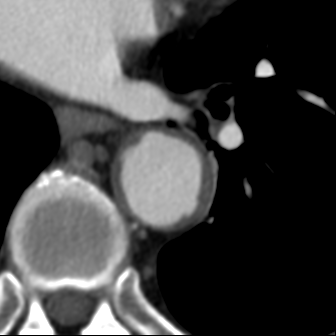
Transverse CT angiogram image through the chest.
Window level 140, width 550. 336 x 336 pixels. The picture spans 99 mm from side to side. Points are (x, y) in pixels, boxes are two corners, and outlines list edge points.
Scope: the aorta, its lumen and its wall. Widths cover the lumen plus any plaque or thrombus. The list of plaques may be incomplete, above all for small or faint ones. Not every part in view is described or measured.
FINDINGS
Descending thoracic aorta (112, 130)-(208, 226): no aneurysm, dissection or stenosis, diameter about 29 mm. Contrast-filled lumen: outline (160, 132) (195, 149) (201, 162) (201, 185) (197, 198) (175, 222) (153, 226) (132, 212) (123, 191) (121, 171) (130, 149), near 250 HU. Non-calcified plaque or thrombus: outline (146, 130) (155, 134) (132, 145) (124, 158) (120, 171) (124, 198) (120, 200) (112, 183) (114, 155) (126, 139), on the right anterior side; outline (204, 167) (208, 169) (206, 203) (194, 219) (181, 224) (179, 220) (198, 198), on the left posterior side.
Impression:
No aneurysm, dissection or stenosis here. Atherosclerosis, with non-calcified plaque or thrombus.